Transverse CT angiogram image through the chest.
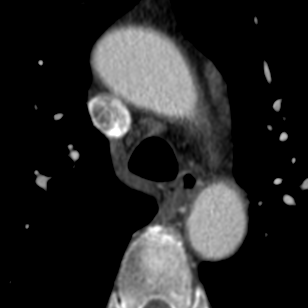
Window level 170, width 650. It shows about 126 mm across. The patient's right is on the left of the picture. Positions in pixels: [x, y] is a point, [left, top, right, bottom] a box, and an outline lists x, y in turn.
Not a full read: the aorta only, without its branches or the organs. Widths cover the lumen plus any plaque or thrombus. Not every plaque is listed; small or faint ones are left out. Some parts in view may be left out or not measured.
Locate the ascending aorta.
[93, 28, 230, 130].
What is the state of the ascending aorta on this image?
Single lumen, without aneurysm or stenosis.
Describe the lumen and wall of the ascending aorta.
Patent lumen: [143, 68], near 290 HU.
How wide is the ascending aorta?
Cut lengthwise, about 32 mm wide.
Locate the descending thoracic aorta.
[186, 183, 244, 257].
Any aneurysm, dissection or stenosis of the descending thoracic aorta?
No aneurysm, dissection or stenosis.
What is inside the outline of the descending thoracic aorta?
Patent lumen: near 280 HU.
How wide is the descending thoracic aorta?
About 24 mm wide, cut at a slant.